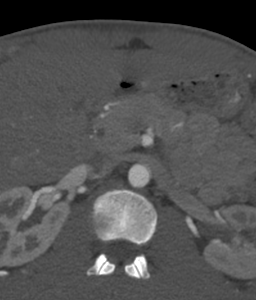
CT angiogram of the abdomen, axial slice.
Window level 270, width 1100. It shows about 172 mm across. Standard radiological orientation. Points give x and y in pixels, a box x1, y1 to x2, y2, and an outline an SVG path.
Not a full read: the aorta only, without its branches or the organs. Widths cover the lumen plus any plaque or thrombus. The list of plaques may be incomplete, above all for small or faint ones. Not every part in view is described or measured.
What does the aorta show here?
Abdominal aorta: x1=129 y1=164 x2=150 y2=186
- finding: normal
- size: about 15 mm across